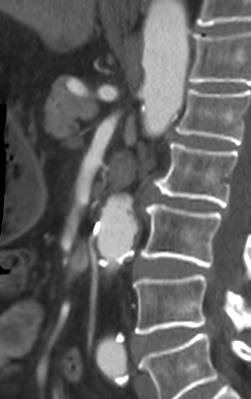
Sagittal CT angiogram reformat of the abdominal aorta.
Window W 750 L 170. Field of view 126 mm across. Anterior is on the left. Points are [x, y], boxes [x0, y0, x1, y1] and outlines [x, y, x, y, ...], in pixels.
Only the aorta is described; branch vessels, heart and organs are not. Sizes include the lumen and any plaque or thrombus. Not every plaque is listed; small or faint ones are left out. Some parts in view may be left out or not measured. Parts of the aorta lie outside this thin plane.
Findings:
Aorta from the descending thoracic part to the diaphragm [140, 0, 189, 134]: no aneurysm, dissection or stenosis, up to about 22 mm wide on this picture.
Abdominal aorta [96, 196, 140, 268]: no aneurysm, dissection or stenosis, up to about 20 mm wide on this picture. Non-calcified plaque or thrombus: [136, 215], near 60 HU. Wall calcification: [97, 226]; [103, 263]; [120, 260]; [131, 253].
Abdominal aorta [97, 335, 126, 366]: single lumen, without aneurysm or stenosis, up to about 13 mm wide on this picture. Wall calcification: [119, 338].
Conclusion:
No aneurysm, dissection or stenosis here. Atherosclerosis, with calcified and non-calcified wall material.